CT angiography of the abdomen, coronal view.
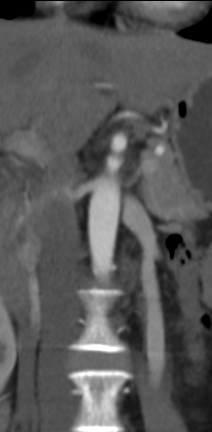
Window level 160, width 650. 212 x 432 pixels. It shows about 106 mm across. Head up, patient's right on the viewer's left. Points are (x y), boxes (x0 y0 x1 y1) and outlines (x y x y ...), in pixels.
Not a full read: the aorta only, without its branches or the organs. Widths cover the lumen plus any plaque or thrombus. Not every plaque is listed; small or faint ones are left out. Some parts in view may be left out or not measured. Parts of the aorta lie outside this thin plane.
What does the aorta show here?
Abdominal aorta (89 181 118 272): normal, up to about 14 mm wide on this picture.